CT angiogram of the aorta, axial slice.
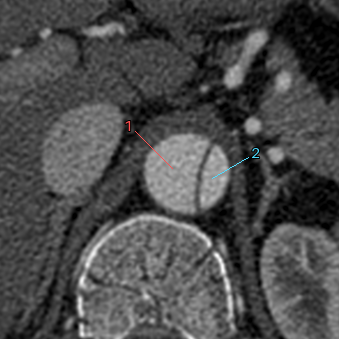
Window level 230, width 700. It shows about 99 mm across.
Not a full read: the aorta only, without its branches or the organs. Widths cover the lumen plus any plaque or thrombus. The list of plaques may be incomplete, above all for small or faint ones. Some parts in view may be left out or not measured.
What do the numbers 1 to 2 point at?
1. False lumen of the aorta.
2. True lumen of the aorta.
Dissection of the aorta.